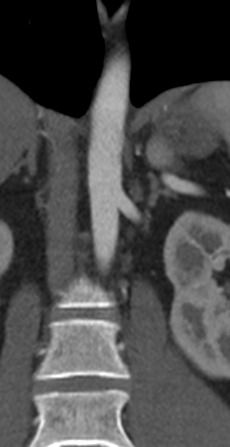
CT angiogram of the abdomen, coronal view.
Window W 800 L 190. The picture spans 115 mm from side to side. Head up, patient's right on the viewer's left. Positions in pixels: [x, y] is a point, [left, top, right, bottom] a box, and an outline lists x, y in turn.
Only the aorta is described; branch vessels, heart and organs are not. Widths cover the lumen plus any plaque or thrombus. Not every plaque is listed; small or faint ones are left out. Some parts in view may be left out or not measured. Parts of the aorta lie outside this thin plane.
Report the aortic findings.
Aorta from the diaphragm to the abdominal part [89, 63, 127, 259]: unremarkable, greatest width here about 15 mm.